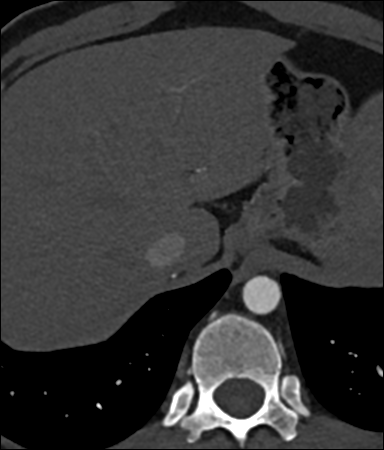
Axial CT angiography image of the aorta.
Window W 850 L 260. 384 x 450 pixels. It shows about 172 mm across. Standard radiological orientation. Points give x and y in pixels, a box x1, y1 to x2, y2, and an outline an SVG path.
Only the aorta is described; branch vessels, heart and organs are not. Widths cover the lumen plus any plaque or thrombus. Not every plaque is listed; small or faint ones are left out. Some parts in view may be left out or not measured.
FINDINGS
Aorta x1=245 y1=276 x2=278 y2=312: unremarkable, measuring 16 by 15 mm. Contrast-filled lumen: about 390 HU.
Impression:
Normal aorta here.